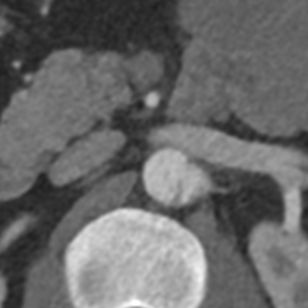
Axial CT angiogram image of the abdomen.
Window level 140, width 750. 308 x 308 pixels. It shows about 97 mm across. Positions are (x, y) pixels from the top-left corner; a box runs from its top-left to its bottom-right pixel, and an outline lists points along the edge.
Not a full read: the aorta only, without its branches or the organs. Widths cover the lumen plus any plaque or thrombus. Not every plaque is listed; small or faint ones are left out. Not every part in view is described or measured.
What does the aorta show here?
Abdominal aorta (144, 149)-(200, 201): dissected, with a true and a false lumen, 18 x 16 mm. True lumen: (162, 175). False lumen: outline (181, 162) (193, 166) (198, 179) (196, 190) (185, 201) (180, 200) (184, 186), along the left wall, near 270 HU.